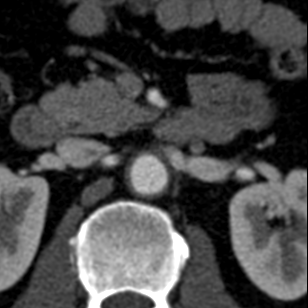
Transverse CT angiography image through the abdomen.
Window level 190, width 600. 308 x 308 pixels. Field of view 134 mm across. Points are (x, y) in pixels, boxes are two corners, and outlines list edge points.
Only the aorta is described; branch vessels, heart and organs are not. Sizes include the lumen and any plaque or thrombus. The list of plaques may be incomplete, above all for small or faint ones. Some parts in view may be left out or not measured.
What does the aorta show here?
[{"segment": "abdominal aorta", "location": "(125, 149)-(172, 196)", "finding": "wall thickening from plaque or thrombus, without a tight stenosis", "size": "measuring 21 by 20 mm", "contrast-filled lumen": "(148, 175), 70% of the cross-section", "non-calcified wall material": "outline (144, 149) (158, 151) (169, 161) (172, 168) (170, 179) (164, 164) (156, 156) (152, 153) (138, 155) (137, 153), along the left anterior wall"}]